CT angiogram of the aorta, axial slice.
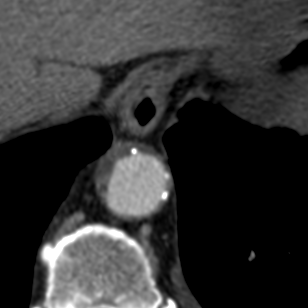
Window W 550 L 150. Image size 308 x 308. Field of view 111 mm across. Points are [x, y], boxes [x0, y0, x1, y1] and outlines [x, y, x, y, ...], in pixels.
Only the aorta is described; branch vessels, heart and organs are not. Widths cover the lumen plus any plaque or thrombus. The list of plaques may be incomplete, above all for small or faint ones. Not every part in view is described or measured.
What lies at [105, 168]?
Non-calcified wall material in the aorta.
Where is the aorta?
Outline [123, 142, 141, 142, 151, 146, 164, 159, 168, 169, 168, 195, 147, 214, 119, 214, 98, 193, 98, 163, 113, 146].
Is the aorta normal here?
Not aneurysmal, dissected or narrowed.
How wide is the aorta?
Measuring 27 by 26 mm.
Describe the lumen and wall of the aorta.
Contrast-filled lumen: outline [137, 152, 152, 155, 160, 162, 160, 178, 166, 186, 160, 190, 158, 205, 147, 214, 119, 214, 107, 204, 107, 184, 115, 163]. Non-calcified wall material: [105, 168], along the right anterior wall; [145, 149], on the anterior side. Calcified plaque: [134, 151], along the anterior wall; [164, 195], along the left posterior wall.